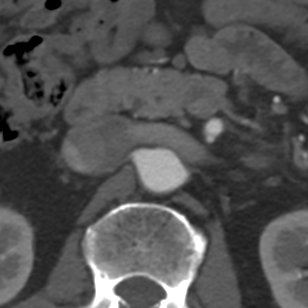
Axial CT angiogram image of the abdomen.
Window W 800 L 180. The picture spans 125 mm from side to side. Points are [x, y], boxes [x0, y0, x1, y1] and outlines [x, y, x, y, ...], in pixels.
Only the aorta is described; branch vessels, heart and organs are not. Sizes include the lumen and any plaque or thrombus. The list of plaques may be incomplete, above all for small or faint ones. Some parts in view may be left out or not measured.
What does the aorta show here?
[{"segment": "abdominal aorta", "location": "outline [149, 149, 168, 149, 177, 156, 179, 183, 174, 188, 166, 191, 151, 190, 140, 179, 140, 162]", "finding": "single lumen, without aneurysm or stenosis", "size": "measuring 18 by 16 mm"}]